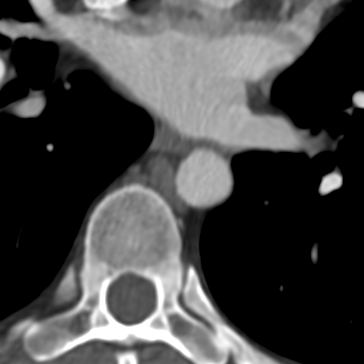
Axial CT angiogram image of the chest.
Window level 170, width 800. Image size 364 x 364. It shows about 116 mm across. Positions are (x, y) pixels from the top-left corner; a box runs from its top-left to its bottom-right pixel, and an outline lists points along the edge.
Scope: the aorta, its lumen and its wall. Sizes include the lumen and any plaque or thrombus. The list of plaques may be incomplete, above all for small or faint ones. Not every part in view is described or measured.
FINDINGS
Descending thoracic aorta (177, 149)-(230, 197): normal, 18 x 16 mm. Lumen: about 320 HU.
IMPRESSION
Normal aorta here.